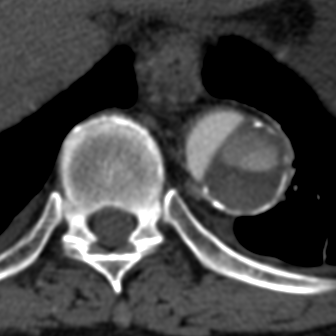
Axial CT angiography image of the chest.
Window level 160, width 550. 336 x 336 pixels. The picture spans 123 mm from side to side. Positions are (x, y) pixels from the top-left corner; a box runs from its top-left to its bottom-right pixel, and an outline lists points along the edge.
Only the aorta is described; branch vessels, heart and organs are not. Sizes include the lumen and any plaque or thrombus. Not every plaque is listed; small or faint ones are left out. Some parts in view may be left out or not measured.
Findings:
Descending aorta (185, 110)-(287, 214): dissected, with a true and a false lumen, 42 x 34 mm. True lumen: outline (215, 110) (239, 112) (244, 120) (217, 149) (202, 179) (197, 181) (187, 169) (187, 136) (200, 118), on the right anterior side. False lumen: outline (249, 135) (262, 141) (264, 147) (274, 149) (276, 160) (270, 168) (250, 170) (225, 160) (223, 154) (227, 143), on the left anterior side, near 130 HU. Non-calcified plaque or thrombus: outline (217, 152) (229, 165) (238, 165) (250, 171) (266, 171) (280, 160) (283, 166) (278, 187) (265, 203) (250, 208) (245, 214) (225, 207) (220, 199) (213, 198) (202, 182), on the posterior side; outline (244, 122) (267, 129) (280, 142) (283, 155) (279, 157) (272, 146) (252, 133) (242, 137) (236, 135), on the left anterior side. Calcified plaque: (216, 204), on the right posterior side.
Summary:
Dissection of the descending aorta. Calcified plaque.